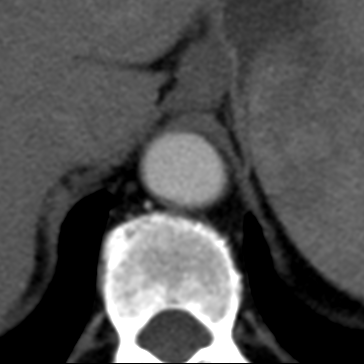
Transverse CT angiography image through the aorta.
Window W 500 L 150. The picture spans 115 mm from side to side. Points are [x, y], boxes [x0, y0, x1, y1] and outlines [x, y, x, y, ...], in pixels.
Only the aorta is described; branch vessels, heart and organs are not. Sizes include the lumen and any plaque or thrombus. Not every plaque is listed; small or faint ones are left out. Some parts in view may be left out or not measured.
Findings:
Aorta outline [172, 135, 193, 135, 201, 139, 219, 161, 219, 202, 214, 206, 169, 206, 150, 185, 148, 152, 161, 139]: single lumen, without aneurysm or stenosis, measuring 26 by 22 mm. Non-calcified plaque or thrombus: [212, 201], on the left posterior side.
Impression:
No aneurysm, dissection or stenosis here. Atherosclerosis, with non-calcified plaque or thrombus.